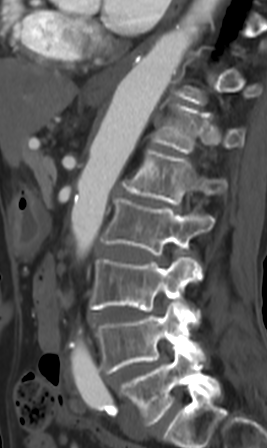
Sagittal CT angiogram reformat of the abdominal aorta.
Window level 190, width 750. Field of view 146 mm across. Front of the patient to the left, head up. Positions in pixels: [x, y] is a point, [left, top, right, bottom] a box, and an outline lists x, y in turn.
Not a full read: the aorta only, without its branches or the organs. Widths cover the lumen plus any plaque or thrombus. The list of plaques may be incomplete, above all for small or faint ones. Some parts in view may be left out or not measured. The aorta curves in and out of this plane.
Aorta:
Aorta from the descending thoracic part to the abdominal part outline [191, 0, 227, 0, 205, 38, 183, 49, 177, 73, 170, 75, 136, 149, 107, 191, 97, 231, 80, 249, 72, 212, 91, 157, 84, 153, 90, 136, 114, 88, 139, 56, 176, 27]: not aneurysmal, dissected or narrowed, greatest width here about 24 mm. Non-calcified plaque or thrombus: outline [99, 123, 101, 125, 91, 145, 90, 152, 86, 153, 85, 150, 90, 141, 90, 136]; outline [216, 0, 224, 0, 219, 6, 216, 22, 207, 27, 204, 39, 192, 40, 191, 35, 197, 31, 193, 24, 198, 18, 205, 18, 209, 15, 209, 11]. Calcified plaque: [76, 198]; [138, 59].
Abdominal aorta outline [72, 340, 77, 340, 77, 346, 82, 347, 86, 352, 102, 383, 102, 387, 88, 400, 82, 396, 75, 379, 73, 368, 75, 348, 70, 345]: single lumen, without aneurysm or stenosis, greatest width here about 12 mm. Calcified plaque: [72, 345].
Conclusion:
No aneurysm, dissection or stenosis here. Atherosclerosis, with calcified plaque and non-calcified plaque or thrombus.